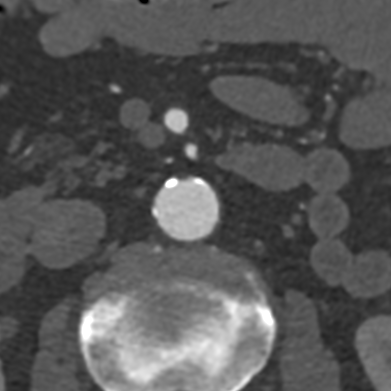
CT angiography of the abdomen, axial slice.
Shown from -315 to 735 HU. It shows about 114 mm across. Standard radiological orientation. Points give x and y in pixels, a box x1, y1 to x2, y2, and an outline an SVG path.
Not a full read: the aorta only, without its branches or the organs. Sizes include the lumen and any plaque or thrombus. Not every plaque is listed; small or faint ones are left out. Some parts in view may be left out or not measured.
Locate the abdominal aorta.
x1=154 y1=177 x2=217 y2=238.
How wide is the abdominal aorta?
Measuring 19 by 18 mm.
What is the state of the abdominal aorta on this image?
Not aneurysmal, dissected or narrowed.
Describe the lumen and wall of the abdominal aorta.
Patent lumen: near 440 HU. Wall calcification: (x=155, y=211), along the right wall; (x=171, y=183), along the right anterior wall; (x=198, y=181), on the left anterior side.